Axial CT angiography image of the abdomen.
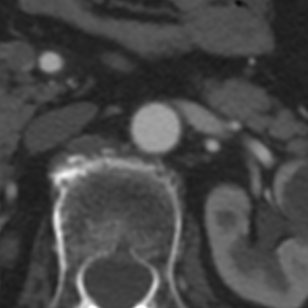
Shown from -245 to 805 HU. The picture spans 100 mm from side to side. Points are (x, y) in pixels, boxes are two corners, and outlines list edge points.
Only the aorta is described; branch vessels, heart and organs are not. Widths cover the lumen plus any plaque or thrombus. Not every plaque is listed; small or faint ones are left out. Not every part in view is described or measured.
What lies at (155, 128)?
Lumen of the abdominal aorta.
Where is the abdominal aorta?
(134, 105)-(179, 151).
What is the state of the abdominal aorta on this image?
Single lumen, without aneurysm or stenosis.
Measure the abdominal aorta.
Measuring 15 by 15 mm.
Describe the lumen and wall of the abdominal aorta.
Lumen: about 410 HU.